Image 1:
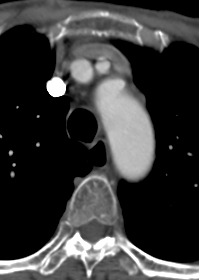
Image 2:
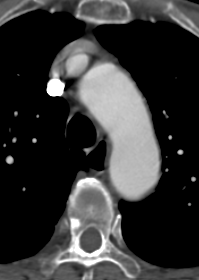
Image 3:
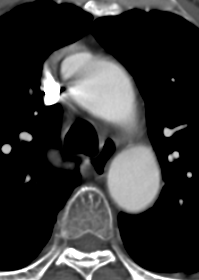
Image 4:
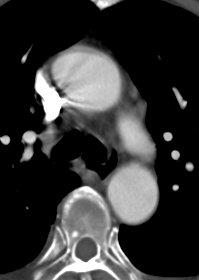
Consecutive axial CT angiography images running from head to feet.
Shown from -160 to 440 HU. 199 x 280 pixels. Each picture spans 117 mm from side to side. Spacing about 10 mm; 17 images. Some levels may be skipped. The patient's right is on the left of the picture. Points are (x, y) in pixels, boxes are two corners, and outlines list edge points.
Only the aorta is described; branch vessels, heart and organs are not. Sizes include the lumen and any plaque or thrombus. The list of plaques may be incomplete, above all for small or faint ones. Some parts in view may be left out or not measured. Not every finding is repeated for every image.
Image 4. Ascending aorta (53, 52)-(119, 109): not aneurysmal, dissected or narrowed, short axis about 33 mm (oblique cut). Descending thoracic aorta (108, 166)-(155, 221): not aneurysmal, dissected or narrowed, short axis about 28 mm (oblique cut).
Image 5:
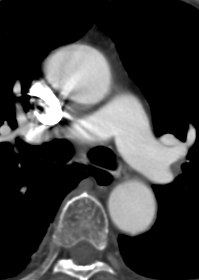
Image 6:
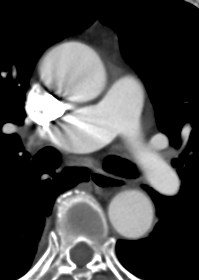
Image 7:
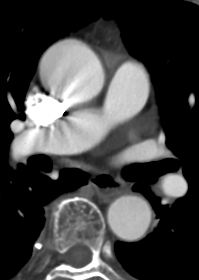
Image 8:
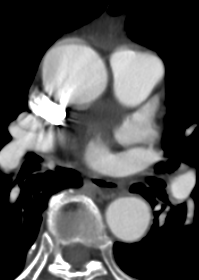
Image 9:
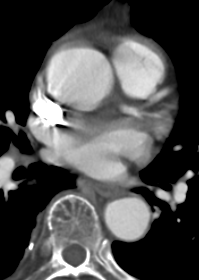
Image 6. Ascending aorta (41, 43)-(104, 103): borderline calibre; not dissected or narrowed, 39 x 34 mm. Descending thoracic aorta (108, 189)-(155, 237): no aneurysm, dissection or stenosis, diameter about 29 mm.
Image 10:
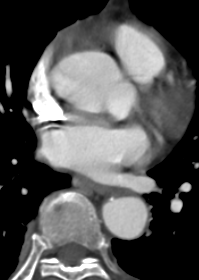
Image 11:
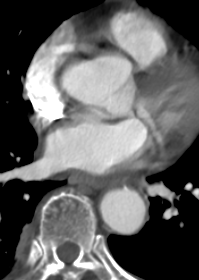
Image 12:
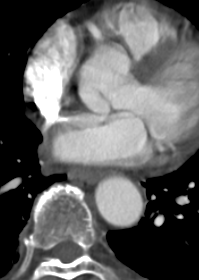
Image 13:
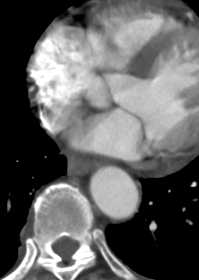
Image 10. Descending thoracic aorta (103, 196)-(145, 237): single lumen, without aneurysm or stenosis, about 26 mm across.
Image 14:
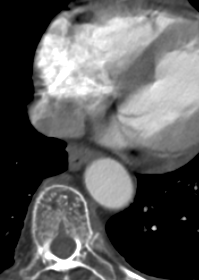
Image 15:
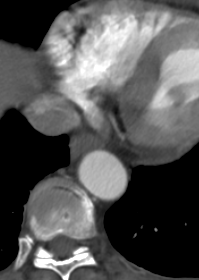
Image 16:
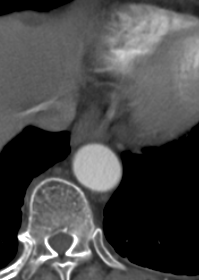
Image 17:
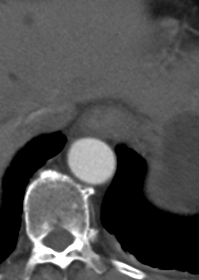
Image 17. Aorta (69, 138)-(113, 183): no aneurysm, dissection or stenosis, about 27 mm across.
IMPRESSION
Borderline calibre of the ascending aorta, seen from images 6 to 9. No dissection or stenosis on these images. Atherosclerosis, with non-calcified plaque or thrombus.